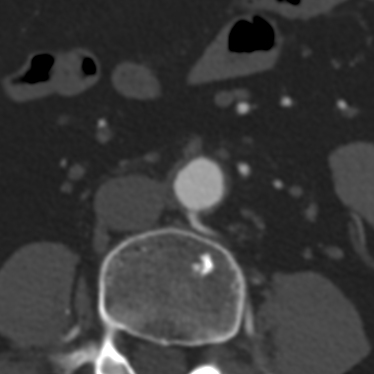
CT angiography of the abdomen, axial slice.
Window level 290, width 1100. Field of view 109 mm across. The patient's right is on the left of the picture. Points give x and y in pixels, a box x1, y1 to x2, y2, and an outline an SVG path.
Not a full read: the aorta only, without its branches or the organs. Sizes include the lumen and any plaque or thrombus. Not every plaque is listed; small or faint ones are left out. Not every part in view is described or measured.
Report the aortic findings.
Abdominal aorta x1=176 y1=157 x2=225 y2=209: single lumen, without aneurysm or stenosis, 16 x 14 mm.